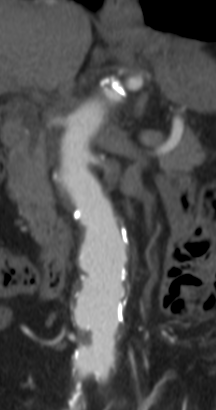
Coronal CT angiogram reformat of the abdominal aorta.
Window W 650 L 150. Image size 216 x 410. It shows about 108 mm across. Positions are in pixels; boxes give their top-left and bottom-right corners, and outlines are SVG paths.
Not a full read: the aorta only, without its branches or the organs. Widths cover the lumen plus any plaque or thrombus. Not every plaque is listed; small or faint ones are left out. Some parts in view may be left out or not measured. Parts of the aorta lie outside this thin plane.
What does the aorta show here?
Abdominal aorta: outline M91 103L99 105L100 122L88 139L90 154L103 166L87 170L109 196L128 243L115 372H75L70 365L80 339L70 309L82 233L60 198L54 173L64 153L66 121Z
- finding: mild dilatation
- size: greatest width here about 26 mm
- lumen: outline M91 103L99 105L100 122L88 137L92 159L85 167L107 199L126 256L107 372H80L74 365L92 343L89 325L80 328L74 317L88 279L80 266L86 227L61 180L66 121Z, about 280 HU
- non-calcified plaque or thrombus: outline M61 185L67 189L76 207L72 212L67 210L64 199L58 193Z; outline M81 329L87 335H91V343L88 346L78 345L80 339L78 336L82 334Z; outline M116 351L119 353L120 362L115 371L110 372Z
- wall calcification: (x=76, y=214); (x=77, y=354); (x=120, y=316); (x=123, y=271); (x=124, y=233)